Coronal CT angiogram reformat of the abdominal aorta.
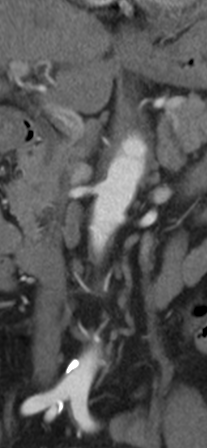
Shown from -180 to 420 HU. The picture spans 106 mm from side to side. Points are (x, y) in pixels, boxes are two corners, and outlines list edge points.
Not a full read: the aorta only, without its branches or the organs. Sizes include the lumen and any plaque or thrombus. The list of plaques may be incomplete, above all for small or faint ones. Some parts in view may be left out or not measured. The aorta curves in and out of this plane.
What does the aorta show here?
Abdominal aorta outline (130, 135) (136, 135) (145, 147) (143, 170) (135, 184) (130, 202) (123, 209) (123, 220) (118, 222) (109, 233) (114, 235) (108, 248) (97, 249) (91, 227) (94, 223) (94, 209) (98, 194) (93, 189) (106, 179) (111, 164) (122, 149) (122, 144): no aneurysm, dissection or stenosis, up to about 17 mm wide on this picture. Non-calcified wall material: (109, 239), about 60 HU.
Abdominal aorta outline (87, 353) (97, 354) (86, 398) (84, 403) (72, 407) (68, 399) (60, 399) (55, 389) (67, 375) (68, 365) (73, 361) (80, 361): not aneurysmal, dissected or narrowed, greatest width here about 13 mm. Calcified plaque: (73, 364).